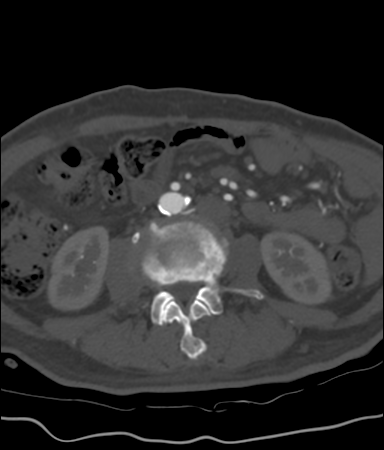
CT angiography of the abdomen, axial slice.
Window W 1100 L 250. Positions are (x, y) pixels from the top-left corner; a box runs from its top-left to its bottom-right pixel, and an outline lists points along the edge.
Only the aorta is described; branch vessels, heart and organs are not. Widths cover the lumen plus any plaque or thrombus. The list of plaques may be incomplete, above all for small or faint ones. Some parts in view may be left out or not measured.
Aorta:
Abdominal aorta outline (171, 189) (179, 189) (180, 192) (188, 195) (189, 205) (182, 213) (166, 216) (158, 209) (158, 202) (161, 195) (165, 192) (170, 192): no aneurysm, dissection or stenosis. Contrast-filled lumen: (177, 205), near 470 HU. Wall calcification: (163, 211), along the right posterior wall; (187, 200), on the left side.
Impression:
No aneurysm, dissection or stenosis here. Atherosclerosis, with aortic wall calcification.